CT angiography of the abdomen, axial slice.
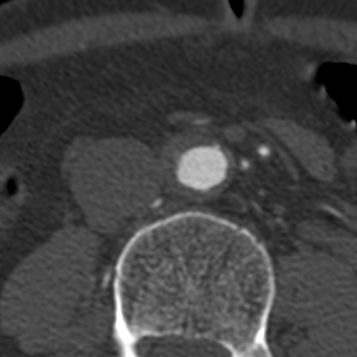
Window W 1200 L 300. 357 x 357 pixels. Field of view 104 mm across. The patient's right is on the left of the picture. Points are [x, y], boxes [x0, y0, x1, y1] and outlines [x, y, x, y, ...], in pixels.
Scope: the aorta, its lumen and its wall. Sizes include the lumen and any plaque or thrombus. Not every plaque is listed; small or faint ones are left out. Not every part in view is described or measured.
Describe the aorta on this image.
Abdominal aorta outline [193, 141, 214, 141, 224, 155, 224, 176, 208, 188, 193, 188, 179, 179, 179, 162]: not aneurysmal, dissected or narrowed, 15 x 13 mm.